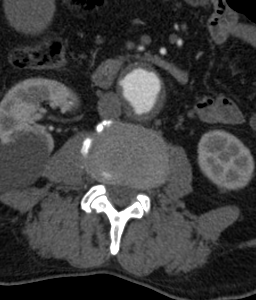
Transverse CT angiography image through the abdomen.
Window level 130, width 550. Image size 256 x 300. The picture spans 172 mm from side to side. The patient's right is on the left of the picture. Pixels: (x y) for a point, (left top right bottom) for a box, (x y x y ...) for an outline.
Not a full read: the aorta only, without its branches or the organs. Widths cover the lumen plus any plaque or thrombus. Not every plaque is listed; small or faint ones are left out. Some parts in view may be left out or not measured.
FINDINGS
Abdominal aorta outline (133 65 145 65 151 68 156 73 163 90 163 102 161 107 155 114 147 118 135 118 130 116 123 110 119 102 119 79 122 73): aneurysmal dilatation, measuring 37 by 30 mm. Patent lumen: (140 87). Non-calcified wall material: (130 109), along the posterior wall; (136 67), along the anterior wall.
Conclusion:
Aneurysm of the abdominal aorta. Non-calcified plaque or thrombus.